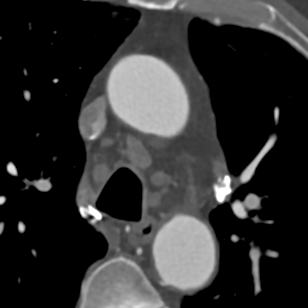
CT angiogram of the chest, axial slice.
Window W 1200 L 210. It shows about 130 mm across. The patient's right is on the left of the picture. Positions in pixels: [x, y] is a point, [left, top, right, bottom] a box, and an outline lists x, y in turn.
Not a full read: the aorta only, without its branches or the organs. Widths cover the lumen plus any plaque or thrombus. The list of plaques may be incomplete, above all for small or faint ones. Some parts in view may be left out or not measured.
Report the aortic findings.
Ascending aorta: outline [131, 56, 149, 56, 163, 62, 182, 84, 187, 97, 187, 114, 184, 124, 174, 134, 142, 131, 123, 120, 113, 110, 109, 97, 110, 74, 123, 59]
- finding: single lumen, without aneurysm or stenosis
- size: about 29 mm wide, cut at a slant
Descending thoracic aorta: outline [177, 215, 191, 217, 202, 223, 214, 246, 212, 270, 197, 286, 178, 287, 170, 284, 161, 276, 156, 266, 156, 236]
- finding: not aneurysmal, dissected or narrowed
- size: about 25 mm wide, cut at a slant